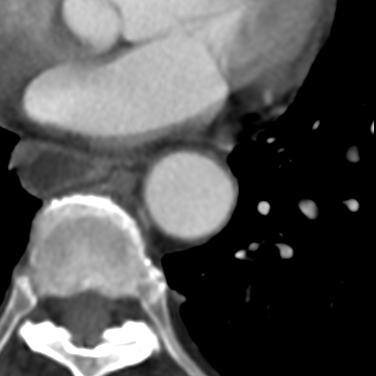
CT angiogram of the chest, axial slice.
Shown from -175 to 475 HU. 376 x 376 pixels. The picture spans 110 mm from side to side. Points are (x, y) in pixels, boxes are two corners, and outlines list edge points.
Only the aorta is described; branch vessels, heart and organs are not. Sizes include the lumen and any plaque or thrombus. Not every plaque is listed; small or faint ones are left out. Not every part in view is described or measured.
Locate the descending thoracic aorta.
Outline (172, 152) (209, 155) (230, 176) (234, 202) (225, 222) (215, 232) (197, 239) (181, 239) (167, 234) (150, 217) (146, 209) (146, 175).
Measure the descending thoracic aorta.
Measuring 26 by 25 mm.
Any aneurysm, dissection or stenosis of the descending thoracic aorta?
Single lumen, without aneurysm or stenosis.
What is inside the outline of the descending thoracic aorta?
Contrast-filled lumen: about 300 HU.